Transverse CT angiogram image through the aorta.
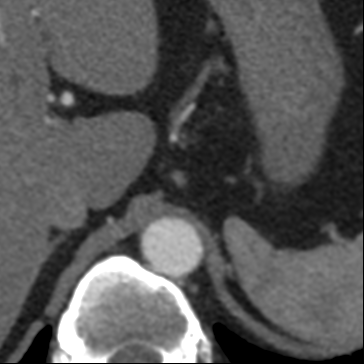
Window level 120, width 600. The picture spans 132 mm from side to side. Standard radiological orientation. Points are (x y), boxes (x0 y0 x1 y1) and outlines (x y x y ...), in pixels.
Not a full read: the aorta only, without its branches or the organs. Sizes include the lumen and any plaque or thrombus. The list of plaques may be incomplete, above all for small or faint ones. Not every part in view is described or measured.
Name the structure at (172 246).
Lumen of the aorta.
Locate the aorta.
(142 218 202 276).
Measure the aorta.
Diameter about 22 mm.
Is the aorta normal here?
Not aneurysmal, dissected or narrowed.
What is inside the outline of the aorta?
Lumen: near 250 HU.